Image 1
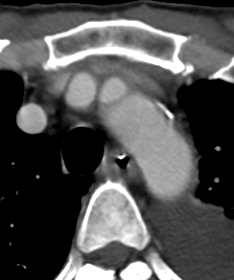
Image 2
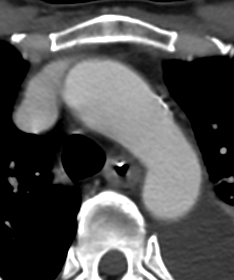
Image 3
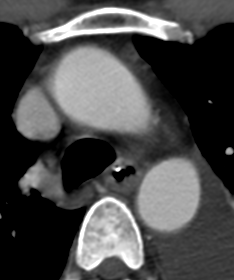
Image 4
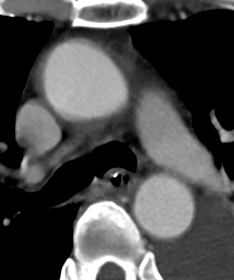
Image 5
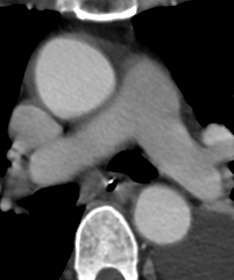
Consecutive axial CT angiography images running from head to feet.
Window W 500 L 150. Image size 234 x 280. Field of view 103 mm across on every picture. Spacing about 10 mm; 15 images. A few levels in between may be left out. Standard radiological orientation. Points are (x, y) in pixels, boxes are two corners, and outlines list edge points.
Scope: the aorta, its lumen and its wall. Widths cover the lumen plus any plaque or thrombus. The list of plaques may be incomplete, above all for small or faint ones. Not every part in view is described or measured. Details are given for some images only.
Image 5. Ascending aorta outline (53, 39) (81, 41) (94, 48) (108, 62) (114, 74) (114, 86) (108, 97) (95, 108) (79, 115) (60, 117) (42, 102) (36, 85) (36, 63) (44, 46): borderline in width, below aneurysm size; no dissection or stenosis, diameter about 35 mm. Descending thoracic aorta outline (150, 186) (170, 189) (184, 200) (188, 208) (188, 228) (185, 234) (174, 242) (156, 243) (145, 237) (136, 226) (136, 203) (141, 192): single lumen, without aneurysm or stenosis, measuring 27 by 24 mm.
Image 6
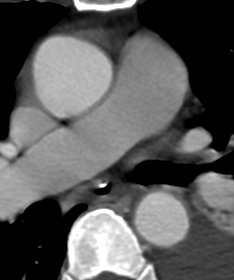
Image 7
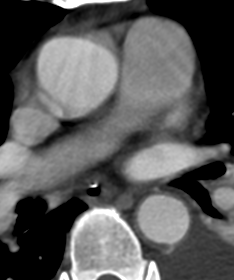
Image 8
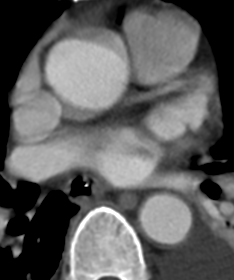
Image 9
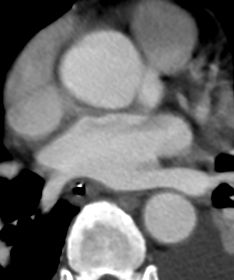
Image 8. Ascending aorta outline (111, 36) (117, 36) (122, 41) (128, 59) (128, 72) (91, 109) (74, 108) (68, 103) (56, 105) (51, 100) (53, 88) (45, 79) (45, 65) (51, 50) (65, 39) (93, 41) (108, 39): single lumen, without dissection or stenosis; this cut does not show the true width, about 30 mm wide, cut at a slant. Descending thoracic aorta outline (155, 195) (173, 195) (187, 206) (190, 212) (190, 226) (179, 242) (158, 242) (144, 231) (141, 225) (141, 209): no aneurysm, dissection or stenosis, measuring 23 by 21 mm.
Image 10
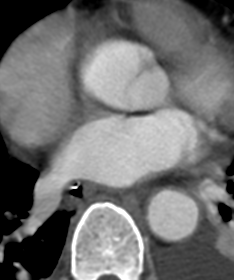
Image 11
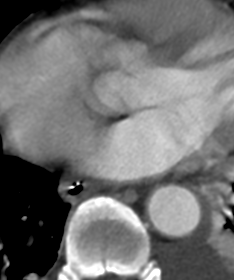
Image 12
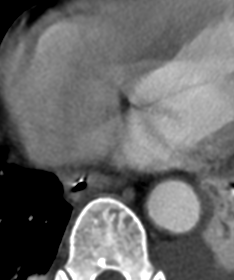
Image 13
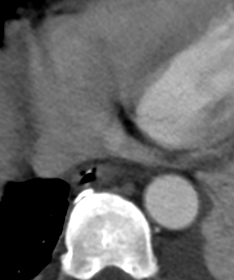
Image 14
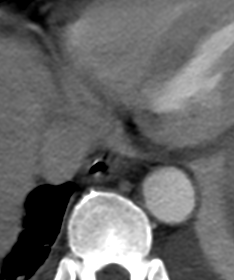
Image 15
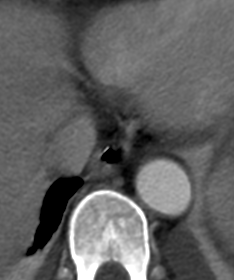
Image 11. Descending thoracic aorta outline (161, 186) (180, 186) (196, 197) (199, 220) (187, 234) (165, 234) (151, 221) (148, 202) (153, 192): single lumen, without aneurysm or stenosis, 24 x 22 mm.
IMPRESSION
Borderline calibre of the ascending aorta, seen from images 4 to 7. No dissection or stenosis on these images. Atherosclerosis, with calcified plaque.